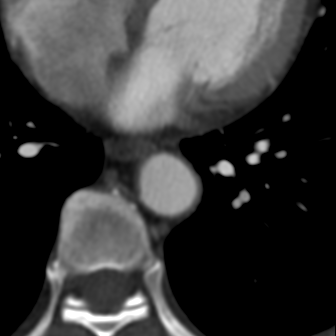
CT angiogram of the chest, axial slice.
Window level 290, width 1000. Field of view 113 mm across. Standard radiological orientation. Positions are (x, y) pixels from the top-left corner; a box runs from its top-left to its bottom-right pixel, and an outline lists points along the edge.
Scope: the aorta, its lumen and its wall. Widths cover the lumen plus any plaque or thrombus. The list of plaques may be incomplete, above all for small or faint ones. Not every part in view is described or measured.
FINDINGS
Descending thoracic aorta (140, 155)-(197, 214): normal, measuring 21 by 19 mm.
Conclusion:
Normal aorta here.